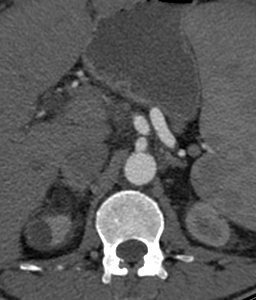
CT angiography of the abdomen, axial slice.
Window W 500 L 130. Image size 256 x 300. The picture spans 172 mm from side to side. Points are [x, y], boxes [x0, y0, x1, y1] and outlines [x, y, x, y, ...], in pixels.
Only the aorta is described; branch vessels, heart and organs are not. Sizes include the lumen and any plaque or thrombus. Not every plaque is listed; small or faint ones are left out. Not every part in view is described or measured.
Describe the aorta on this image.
Abdominal aorta: [125, 150, 155, 184]
- finding: no aneurysm, dissection or stenosis
- size: 23 x 21 mm
- patent lumen: near 220 HU